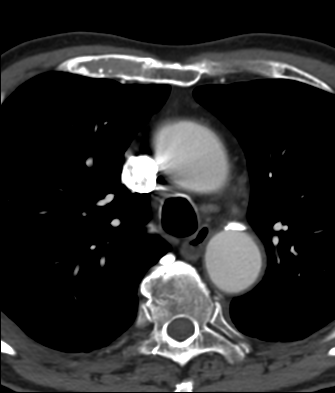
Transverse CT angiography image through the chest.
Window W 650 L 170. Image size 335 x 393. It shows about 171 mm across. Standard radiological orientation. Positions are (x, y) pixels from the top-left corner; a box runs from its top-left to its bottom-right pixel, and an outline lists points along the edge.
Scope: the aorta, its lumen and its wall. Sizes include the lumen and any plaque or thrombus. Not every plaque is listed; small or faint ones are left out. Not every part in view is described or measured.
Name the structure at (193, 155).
Lumen of the ascending aorta.
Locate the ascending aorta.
Outline (181, 121) (205, 126) (222, 144) (228, 172) (226, 181) (218, 190) (196, 192) (185, 189) (177, 185) (172, 177) (160, 168) (159, 158) (155, 152) (156, 135) (162, 126).
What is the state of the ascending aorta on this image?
No aneurysm, dissection or stenosis.
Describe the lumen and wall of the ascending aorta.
Lumen: near 280 HU.
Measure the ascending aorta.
Short axis about 32 mm (oblique cut).
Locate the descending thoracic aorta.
Outline (228, 223) (248, 225) (264, 248) (264, 274) (249, 290) (240, 294) (224, 294) (215, 290) (207, 282) (203, 273) (203, 257) (208, 240) (216, 229).
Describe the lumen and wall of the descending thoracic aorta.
Lumen: outline (224, 229) (246, 233) (258, 247) (261, 257) (260, 271) (256, 279) (245, 289) (235, 292) (226, 292) (215, 285) (208, 274) (204, 259) (206, 247) (211, 238). Non-calcified plaque or thrombus: outline (245, 224) (252, 229) (261, 242) (264, 248) (264, 258) (262, 258) (253, 237) (245, 232), along the left anterior wall. Wall calcification: (234, 226), along the anterior wall.
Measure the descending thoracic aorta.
About 32 mm wide, cut at a slant.
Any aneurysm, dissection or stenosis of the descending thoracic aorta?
Mild dilatation; no dissection or stenosis.